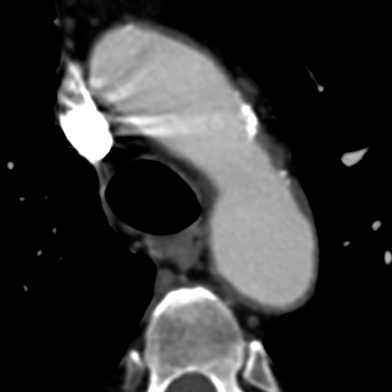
Axial CT angiogram image of the upper chest.
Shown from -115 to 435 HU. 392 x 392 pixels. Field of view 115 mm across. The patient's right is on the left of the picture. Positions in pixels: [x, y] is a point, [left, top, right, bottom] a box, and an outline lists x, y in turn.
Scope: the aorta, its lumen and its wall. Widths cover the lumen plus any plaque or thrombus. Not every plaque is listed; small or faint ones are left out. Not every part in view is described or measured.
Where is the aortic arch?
Outline [122, 23, 204, 55, 252, 108, 257, 143, 268, 163, 287, 175, 289, 193, 312, 232, 312, 277, 290, 303, 261, 303, 217, 268, 212, 250, 217, 184, 156, 136, 129, 132, 116, 105, 89, 88, 96, 46].
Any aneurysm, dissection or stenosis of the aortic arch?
Not aneurysmal, dissected or narrowed.
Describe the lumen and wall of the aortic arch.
Patent lumen: near 250 HU. Wall calcification: [252, 119].
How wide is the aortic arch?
Cut lengthwise, about 29 mm wide.